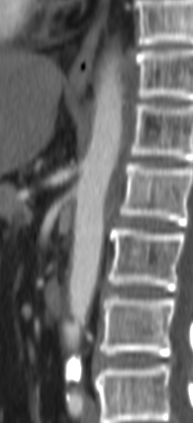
CT angiogram of the abdomen, sagittal view.
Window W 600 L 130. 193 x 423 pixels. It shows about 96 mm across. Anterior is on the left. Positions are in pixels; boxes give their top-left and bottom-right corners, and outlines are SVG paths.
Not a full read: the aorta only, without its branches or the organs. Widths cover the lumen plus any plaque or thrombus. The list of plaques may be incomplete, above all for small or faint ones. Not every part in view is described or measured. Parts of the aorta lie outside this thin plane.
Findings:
Aorta from the diaphragm to the abdominal part outline M108 63H114L119 83L121 128L102 200L100 278L94 286L87 331L81 334L83 379L77 392L85 393L87 406L66 407L64 393L71 389L64 375L66 353L60 323L67 270L74 254L75 186L93 136L98 91Z: not aneurysmal, dissected or narrowed, up to about 16 mm wide on this picture. Contrast-filled lumen: outline M109 63L114 64L119 83L121 128L102 200L96 276L84 310V320L78 321V336L70 341L66 324L75 319L70 291L78 202L75 186L81 175L80 162L93 136L98 91Z, near 240 HU. Non-calcified plaque or thrombus: (x=68, y=316); (x=75, y=386); (x=83, y=327). Wall calcification: (x=75, y=373).
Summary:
No aneurysm, dissection or stenosis here. Atherosclerosis, with calcified plaque and non-calcified plaque or thrombus.